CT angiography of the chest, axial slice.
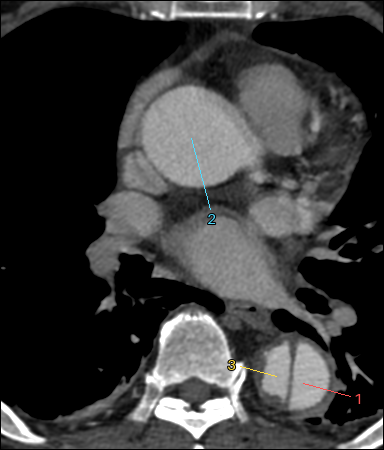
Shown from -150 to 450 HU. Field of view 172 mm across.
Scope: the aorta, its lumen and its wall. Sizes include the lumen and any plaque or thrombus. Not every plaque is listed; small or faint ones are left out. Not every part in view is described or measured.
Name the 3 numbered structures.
1. False lumen of the descending aorta.
2. Lumen of the ascending aorta.
3. True lumen of the descending aorta.
Mild dilatation of the ascending aorta. Dissection of the descending aorta. The ascending aorta is spared here and on the rest of the scan: Stanford type B.